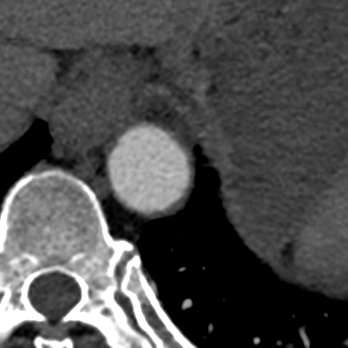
Transverse CT angiography image through the aorta.
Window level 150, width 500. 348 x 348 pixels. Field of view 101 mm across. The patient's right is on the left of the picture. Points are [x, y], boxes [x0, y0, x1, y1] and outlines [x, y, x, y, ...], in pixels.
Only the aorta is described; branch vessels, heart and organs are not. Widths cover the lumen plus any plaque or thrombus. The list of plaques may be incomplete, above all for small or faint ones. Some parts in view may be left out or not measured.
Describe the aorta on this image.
Aorta: [110, 128, 187, 209]
- finding: no aneurysm, dissection or stenosis
- size: 24 x 22 mm